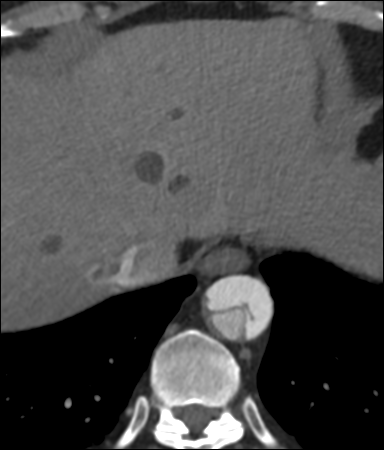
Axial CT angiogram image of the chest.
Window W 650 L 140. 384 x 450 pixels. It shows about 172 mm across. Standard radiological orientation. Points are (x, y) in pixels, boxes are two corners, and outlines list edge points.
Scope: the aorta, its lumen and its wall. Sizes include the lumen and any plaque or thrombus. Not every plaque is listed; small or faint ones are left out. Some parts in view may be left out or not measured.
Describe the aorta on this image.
Descending thoracic aorta: outline (230, 276) (248, 276) (266, 288) (272, 303) (272, 312) (266, 326) (256, 336) (228, 338) (216, 332) (206, 319) (204, 302) (207, 290) (216, 282)
- finding: dissection, with two lumens
- size: diameter about 30 mm
- true lumen: outline (225, 311) (232, 317) (244, 317) (245, 323) (238, 324) (240, 332) (236, 338) (228, 338) (213, 323) (213, 315), on the right posterior side, about 210 HU
- false lumen: outline (230, 276) (248, 276) (266, 288) (272, 303) (272, 312) (266, 326) (256, 336) (245, 335) (246, 321) (251, 321) (253, 316) (230, 314) (230, 311) (236, 309) (248, 309) (246, 303) (225, 305) (221, 309) (211, 309) (207, 305) (209, 289) (216, 282), on the left anterior side, near 300 HU
- non-calcified wall material: (209, 314), on the right side, near 50 HU